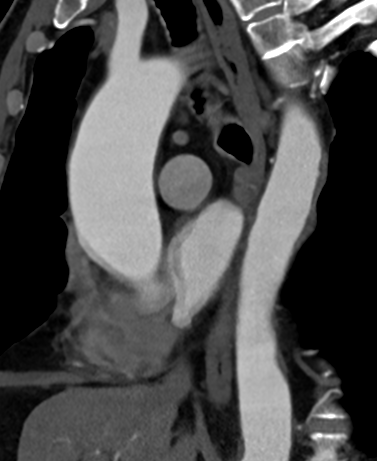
CT angiogram, oblique sagittal view along the aortic arch.
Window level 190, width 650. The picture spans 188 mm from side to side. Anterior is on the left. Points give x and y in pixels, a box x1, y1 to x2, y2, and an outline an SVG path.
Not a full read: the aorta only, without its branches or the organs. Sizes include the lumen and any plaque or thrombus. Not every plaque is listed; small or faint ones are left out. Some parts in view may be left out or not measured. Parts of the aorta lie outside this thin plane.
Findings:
Ascending aorta x1=69 y1=59 x2=181 y2=257: wider than usual, up to about 41 mm wide on this picture.
Aorta from the descending thoracic part to the diaphragm outline M288 107L308 110L302 114L316 135L317 161L325 163L322 184L306 213L311 215L308 230L291 245L265 313L287 387L289 445L286 460H239L245 439L237 369L243 266L277 161Z: not aneurysmal, dissected or narrowed, up to about 25 mm wide on this picture. Non-calcified plaque or thrombus: (x=277, y=359); outline M306 215L311 216L308 230L298 242H295Z; outline M319 162H324L325 168L322 184L313 194Z.
Conclusion:
Mild dilatation of the ascending aorta. Atherosclerosis, with non-calcified plaque or thrombus.